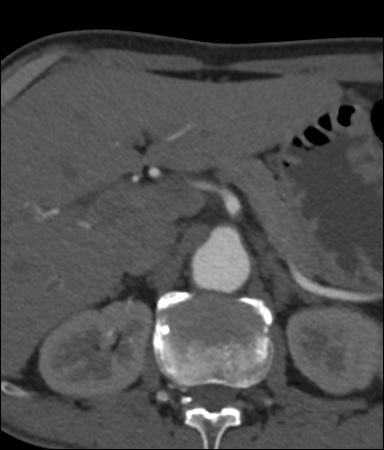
Axial CT angiogram image of the abdomen.
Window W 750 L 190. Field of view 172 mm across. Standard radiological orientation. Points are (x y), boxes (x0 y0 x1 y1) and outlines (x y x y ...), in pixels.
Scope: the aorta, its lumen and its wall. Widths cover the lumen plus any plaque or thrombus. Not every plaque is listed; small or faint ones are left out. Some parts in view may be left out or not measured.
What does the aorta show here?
[{"segment": "abdominal aorta", "location": "(194 227 249 291)", "finding": "mild dilatation", "size": "about 27 mm across", "contrast-filled lumen": "near 320 HU"}]